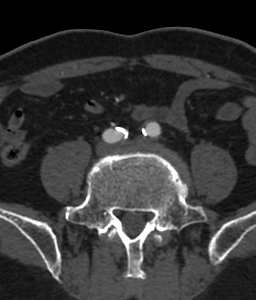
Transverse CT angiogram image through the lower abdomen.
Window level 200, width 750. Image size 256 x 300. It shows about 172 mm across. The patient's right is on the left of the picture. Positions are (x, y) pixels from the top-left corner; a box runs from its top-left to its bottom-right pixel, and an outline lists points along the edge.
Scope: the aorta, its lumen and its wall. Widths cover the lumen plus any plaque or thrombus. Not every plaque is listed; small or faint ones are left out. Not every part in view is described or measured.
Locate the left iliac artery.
(150, 127).
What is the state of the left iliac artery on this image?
No dissection or stenosis seen.